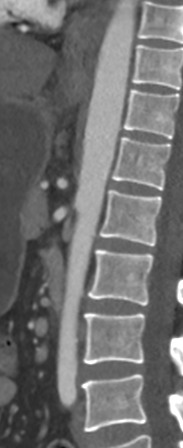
Sagittal CT angiogram reformat of the abdominal aorta.
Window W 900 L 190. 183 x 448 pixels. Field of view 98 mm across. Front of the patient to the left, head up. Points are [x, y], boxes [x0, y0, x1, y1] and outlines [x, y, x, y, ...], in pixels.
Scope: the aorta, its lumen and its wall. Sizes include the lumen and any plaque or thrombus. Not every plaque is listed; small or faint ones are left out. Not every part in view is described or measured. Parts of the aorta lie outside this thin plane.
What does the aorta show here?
Aorta from the descending thoracic part to the abdominal part: outline [122, 0, 132, 0, 134, 5, 128, 75, 120, 127, 84, 271, 82, 292, 78, 298, 74, 344, 75, 398, 73, 403, 63, 403, 57, 371, 68, 263, 78, 220, 75, 201, 84, 154, 85, 128, 101, 47]
- finding: normal
- size: up to about 18 mm wide on this picture